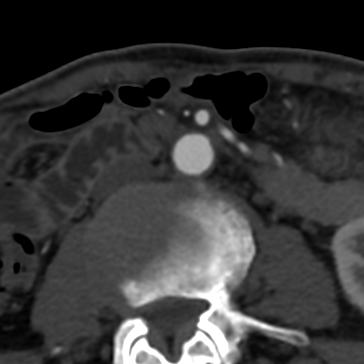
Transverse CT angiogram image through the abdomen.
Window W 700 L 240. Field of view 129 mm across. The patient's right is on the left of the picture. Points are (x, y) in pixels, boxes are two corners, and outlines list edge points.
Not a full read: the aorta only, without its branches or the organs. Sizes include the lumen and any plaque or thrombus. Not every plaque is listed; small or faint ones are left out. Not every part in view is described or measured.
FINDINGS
Abdominal aorta (173, 134)-(212, 175): no aneurysm, dissection or stenosis, about 15 mm across.
IMPRESSION
No aneurysm, dissection or stenosis here.